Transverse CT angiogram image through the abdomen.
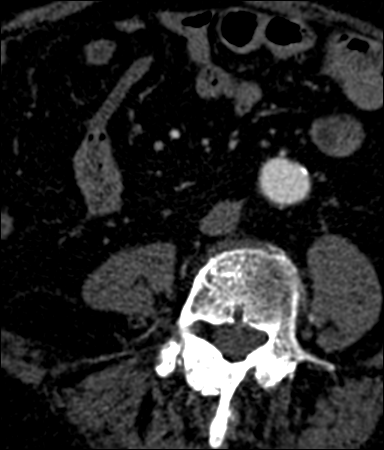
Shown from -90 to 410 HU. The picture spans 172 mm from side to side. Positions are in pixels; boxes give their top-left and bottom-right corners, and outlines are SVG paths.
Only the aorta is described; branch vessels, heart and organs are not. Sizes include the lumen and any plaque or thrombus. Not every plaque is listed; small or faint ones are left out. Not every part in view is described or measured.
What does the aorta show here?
Abdominal aorta: x1=260 y1=158 x2=309 y2=203
- finding: single lumen, without aneurysm or stenosis
- size: diameter about 22 mm
- lumen: about 260 HU
- calcified plaque: (x=304, y=171), on the left anterior side